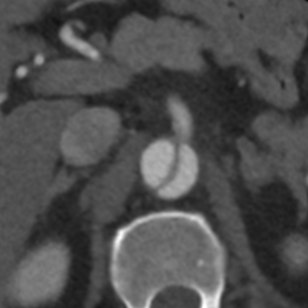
Axial CT angiogram image of the aorta.
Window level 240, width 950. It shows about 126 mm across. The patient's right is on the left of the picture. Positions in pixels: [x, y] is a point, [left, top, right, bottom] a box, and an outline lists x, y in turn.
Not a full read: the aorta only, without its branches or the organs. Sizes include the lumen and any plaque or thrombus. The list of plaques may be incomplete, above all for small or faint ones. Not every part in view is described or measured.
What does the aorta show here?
Aorta [141, 133, 198, 198]: dissection, with two lumens, about 25 mm across. True lumen: [159, 162], on the right anterior side, near 400 HU. False lumen: outline [188, 145, 198, 158, 197, 178, 182, 195, 164, 198, 157, 191, 161, 184, 166, 184, 178, 172, 178, 158], on the left posterior side, near 380 HU.